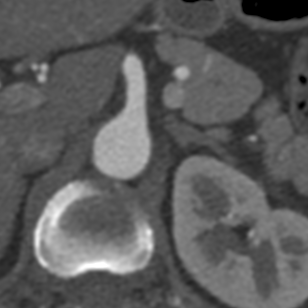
Transverse CT angiogram image through the aorta.
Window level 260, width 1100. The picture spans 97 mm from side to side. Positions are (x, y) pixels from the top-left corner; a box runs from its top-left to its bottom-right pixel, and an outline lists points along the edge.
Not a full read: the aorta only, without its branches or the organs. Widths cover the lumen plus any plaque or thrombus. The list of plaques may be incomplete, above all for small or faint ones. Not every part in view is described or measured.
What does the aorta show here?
Aorta (94, 114)-(150, 177): not aneurysmal, dissected or narrowed, about 19 mm across.